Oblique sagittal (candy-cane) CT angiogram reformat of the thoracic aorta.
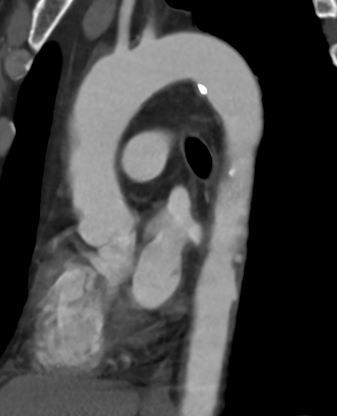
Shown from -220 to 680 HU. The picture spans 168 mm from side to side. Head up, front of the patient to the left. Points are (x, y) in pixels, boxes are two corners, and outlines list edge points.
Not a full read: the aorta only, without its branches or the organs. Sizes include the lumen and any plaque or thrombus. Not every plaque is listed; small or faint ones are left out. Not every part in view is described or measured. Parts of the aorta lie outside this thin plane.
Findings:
Aorta from the ascending part to the descending thoracic part (68, 31)-(261, 415): no aneurysm, dissection or stenosis, up to about 34 mm wide on this picture. Non-calcified plaque or thrombus: outline (101, 43) (106, 43) (112, 51) (99, 58) (89, 72) (84, 73) (87, 61); outline (234, 301) (237, 303) (237, 308) (231, 330) (233, 336) (228, 338) (229, 312); outline (241, 260) (244, 262) (240, 276) (243, 280) (237, 282) (232, 262). Calcified plaque: (202, 88).
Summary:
No aneurysm, dissection or stenosis here. Atherosclerosis, with calcified and non-calcified wall material.